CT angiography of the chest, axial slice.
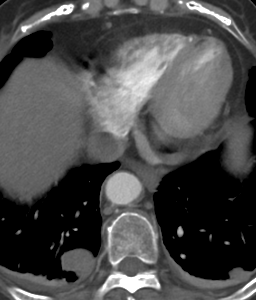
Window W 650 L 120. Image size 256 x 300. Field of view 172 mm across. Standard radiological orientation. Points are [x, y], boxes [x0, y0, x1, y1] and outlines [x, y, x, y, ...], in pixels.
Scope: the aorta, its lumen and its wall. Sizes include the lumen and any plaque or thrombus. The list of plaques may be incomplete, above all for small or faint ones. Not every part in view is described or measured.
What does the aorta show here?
Descending aorta [106, 172, 143, 204]: no aneurysm, dissection or stenosis, 26 x 22 mm. Contrast-filled lumen: about 250 HU. Non-calcified wall material: [138, 199], along the left posterior wall.